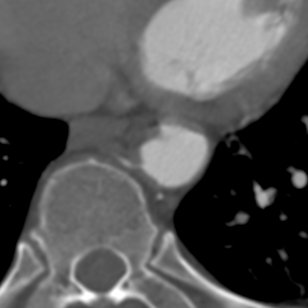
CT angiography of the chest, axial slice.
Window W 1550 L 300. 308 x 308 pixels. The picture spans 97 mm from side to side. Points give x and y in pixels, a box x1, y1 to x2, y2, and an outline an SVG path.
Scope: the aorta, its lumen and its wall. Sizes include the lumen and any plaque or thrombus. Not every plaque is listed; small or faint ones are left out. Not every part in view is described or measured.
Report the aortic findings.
Descending aorta x1=133 y1=121 x2=206 y2=188: single lumen, without aneurysm or stenosis, measuring 24 by 21 mm. Patent lumen: near 600 HU. Non-calcified plaque or thrombus: (x=151, y=133), on the right anterior side.